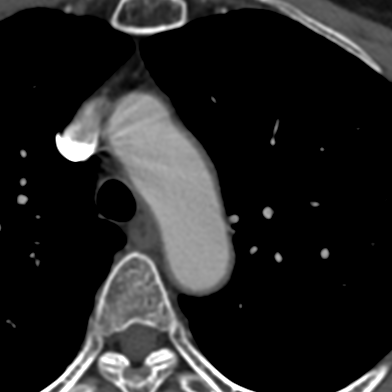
Transverse CT angiography image through the upper chest.
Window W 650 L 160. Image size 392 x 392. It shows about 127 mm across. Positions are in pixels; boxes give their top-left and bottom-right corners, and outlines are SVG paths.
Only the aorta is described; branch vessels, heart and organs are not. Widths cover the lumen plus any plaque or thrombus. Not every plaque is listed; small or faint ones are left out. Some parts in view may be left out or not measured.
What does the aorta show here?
[{"segment": "aortic arch", "location": "outline M118 109H135L143 118L166 120L204 164L226 242V265L214 284L192 288L171 269L159 219L134 184L130 168L109 138V121Z", "finding": "no aneurysm, dissection or stenosis", "size": "seen along its length, about 22 mm in width"}]